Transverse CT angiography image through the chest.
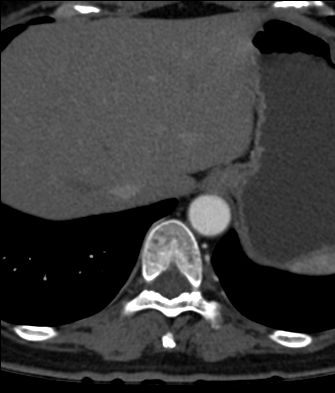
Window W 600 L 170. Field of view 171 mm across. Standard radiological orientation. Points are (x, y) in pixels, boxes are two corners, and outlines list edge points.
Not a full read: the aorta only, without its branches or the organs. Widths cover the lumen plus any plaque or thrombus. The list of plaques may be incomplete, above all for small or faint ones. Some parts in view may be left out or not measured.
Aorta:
Descending aorta (189, 195)-(230, 235): normal, measuring 21 by 21 mm.
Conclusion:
Normal aorta here.